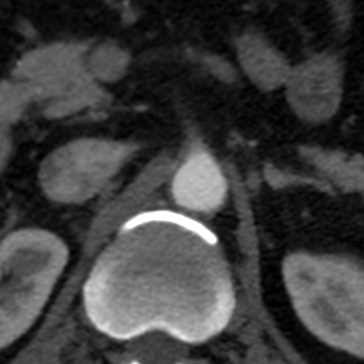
CT angiography of the abdomen, axial slice.
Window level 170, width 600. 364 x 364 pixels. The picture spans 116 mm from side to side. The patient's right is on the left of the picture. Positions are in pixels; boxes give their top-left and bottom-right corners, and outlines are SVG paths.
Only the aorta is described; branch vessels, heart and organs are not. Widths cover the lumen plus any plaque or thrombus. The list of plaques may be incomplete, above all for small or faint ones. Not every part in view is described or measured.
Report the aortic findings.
Abdominal aorta x1=170 y1=152 x2=226 y2=214: no aneurysm, dissection or stenosis, measuring 20 by 18 mm.